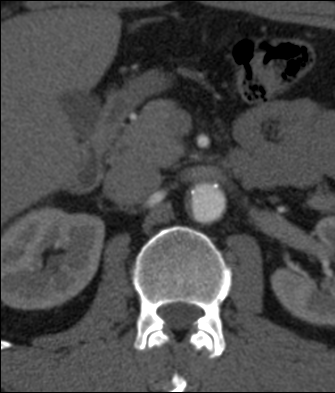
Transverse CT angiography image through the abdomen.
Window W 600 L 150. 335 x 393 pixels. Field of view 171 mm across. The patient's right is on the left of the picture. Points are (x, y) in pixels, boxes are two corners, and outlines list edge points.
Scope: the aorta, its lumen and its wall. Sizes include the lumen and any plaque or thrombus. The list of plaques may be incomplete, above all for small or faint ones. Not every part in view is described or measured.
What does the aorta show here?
Abdominal aorta (191, 183)-(224, 222): single lumen, without aneurysm or stenosis, measuring 21 by 17 mm. Calcified plaque: (193, 192), on the right anterior side.